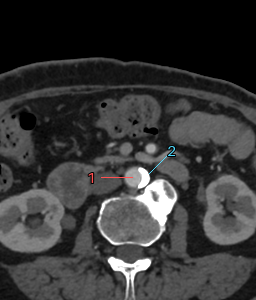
Transverse CT angiogram image through the abdomen.
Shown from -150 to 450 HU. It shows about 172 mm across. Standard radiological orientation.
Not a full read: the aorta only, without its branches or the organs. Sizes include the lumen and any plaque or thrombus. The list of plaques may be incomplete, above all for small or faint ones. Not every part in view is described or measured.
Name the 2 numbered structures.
1. Patent lumen of the abdominal aorta.
2. Calcified plaque in the abdominal aorta.
No aneurysm, dissection or stenosis here. Atherosclerosis, with aortic wall calcification.